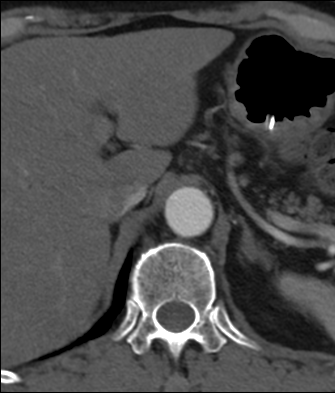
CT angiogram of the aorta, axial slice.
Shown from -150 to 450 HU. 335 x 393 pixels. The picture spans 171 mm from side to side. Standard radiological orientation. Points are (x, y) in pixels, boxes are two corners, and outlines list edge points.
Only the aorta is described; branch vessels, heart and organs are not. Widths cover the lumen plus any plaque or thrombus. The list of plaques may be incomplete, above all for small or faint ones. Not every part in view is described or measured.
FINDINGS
Aorta outline (179, 189) (197, 189) (207, 194) (211, 207) (211, 218) (207, 226) (198, 233) (182, 235) (169, 224) (166, 217) (166, 202): no aneurysm, dissection or stenosis, 25 x 24 mm.
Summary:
No aneurysm, dissection or stenosis here.